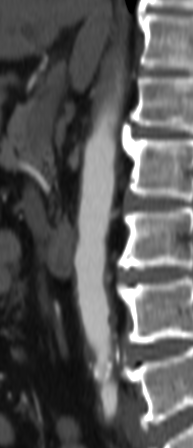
CT angiography of the abdomen, sagittal view.
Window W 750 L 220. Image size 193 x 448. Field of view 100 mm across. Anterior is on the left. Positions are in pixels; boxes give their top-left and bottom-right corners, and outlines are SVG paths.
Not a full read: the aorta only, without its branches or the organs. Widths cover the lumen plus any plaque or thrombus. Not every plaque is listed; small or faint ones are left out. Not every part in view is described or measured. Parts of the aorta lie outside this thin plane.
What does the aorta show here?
Abdominal aorta outline M105 115L114 116L108 126L114 149L110 205L102 238L101 285L108 339L116 341L120 353L115 373L120 393L115 403H97L94 380L85 367L84 342L89 339L75 264L86 147Z: not aneurysmal, dissected or narrowed, up to about 17 mm wide on this picture. Non-calcified wall material: outline M85 341H89L96 352V364L92 360L88 363L85 362L86 358L83 355Z; (x=98, y=386); outline M111 341H116L118 345L114 355L119 363L115 373L119 379L115 380L114 385L108 381L115 364L112 360L107 359Z.